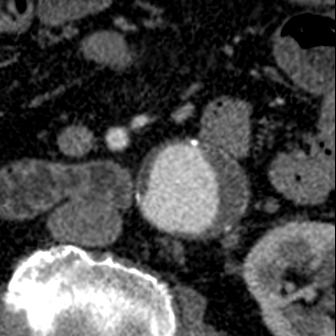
Transverse CT angiogram image through the abdomen.
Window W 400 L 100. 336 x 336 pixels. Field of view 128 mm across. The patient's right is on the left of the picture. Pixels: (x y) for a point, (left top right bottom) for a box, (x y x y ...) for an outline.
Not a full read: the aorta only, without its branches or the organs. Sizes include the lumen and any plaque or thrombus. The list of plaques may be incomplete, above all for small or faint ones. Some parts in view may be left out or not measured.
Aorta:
Abdominal aorta (134 136 244 239): aneurysmal dilatation, about 41 mm across. Patent lumen: outline (178 143 191 144 203 150 205 159 216 174 219 198 217 212 212 224 200 233 168 232 159 228 143 214 141 205 137 203 136 198 143 196 148 189 151 165 157 155 167 145). Non-calcified wall material: (142 179), along the right anterior wall; (231 186), on the left side. Wall calcification: (194 142), on the anterior side.
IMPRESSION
Aneurysm of the abdominal aorta. Calcified plaque and non-calcified plaque or thrombus.